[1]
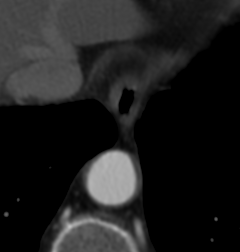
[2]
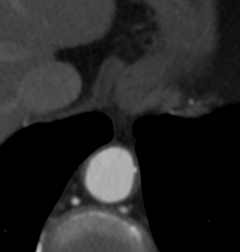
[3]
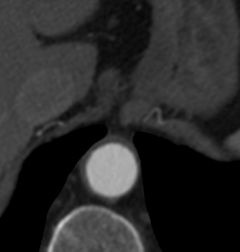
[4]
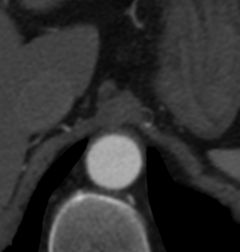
Axial CT angiography series of the aorta from top to bottom.
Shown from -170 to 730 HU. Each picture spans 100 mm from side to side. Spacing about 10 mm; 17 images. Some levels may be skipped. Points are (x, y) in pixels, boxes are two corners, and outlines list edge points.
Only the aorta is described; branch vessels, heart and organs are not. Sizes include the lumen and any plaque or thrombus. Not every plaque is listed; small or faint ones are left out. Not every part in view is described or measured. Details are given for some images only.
Image 2. Aorta outline (109, 148) (118, 148) (135, 158) (136, 188) (119, 199) (101, 199) (86, 183) (91, 161): not aneurysmal, dissected or narrowed, 23 x 21 mm.
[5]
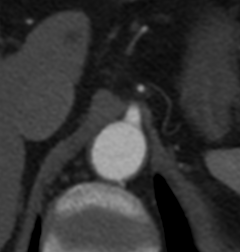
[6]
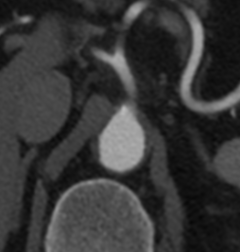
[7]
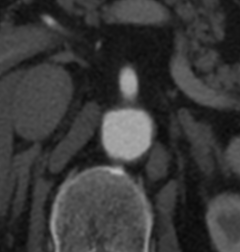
Image 5. Aorta outline (127, 121) (136, 124) (136, 129) (143, 138) (143, 155) (133, 172) (120, 178) (110, 178) (94, 162) (91, 139) (96, 134): not aneurysmal, dissected or narrowed, about 23 mm across.
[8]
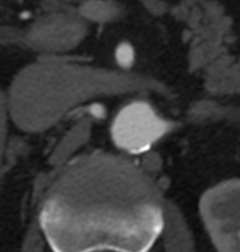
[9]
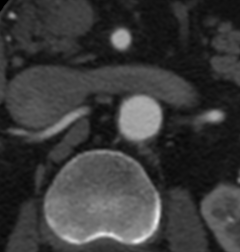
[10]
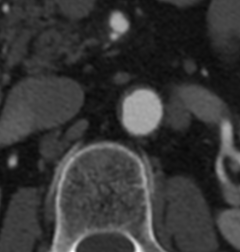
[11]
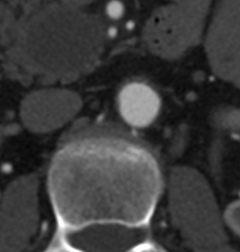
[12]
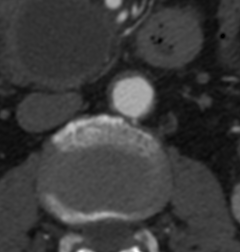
Image 12. Abdominal aorta outline (123, 70) (138, 70) (146, 76) (149, 101) (138, 114) (123, 112) (109, 96) (112, 81): not aneurysmal, dissected or narrowed, 19 x 17 mm. Contrast-filled lumen: (132, 96). Non-calcified wall material: (127, 74), along the right anterior wall.
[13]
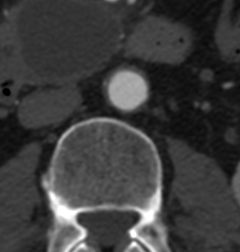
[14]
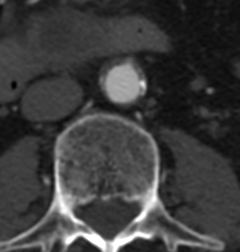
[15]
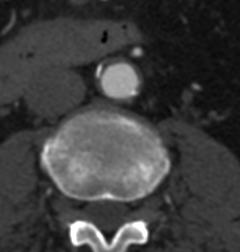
Image 13. Abdominal aorta outline (120, 67) (138, 68) (146, 76) (145, 95) (132, 107) (119, 106) (104, 86) (105, 77): no aneurysm, dissection or stenosis, about 18 mm across. Contrast-filled lumen: (127, 90).
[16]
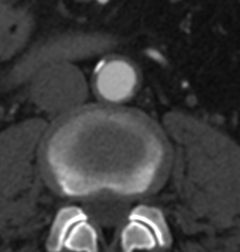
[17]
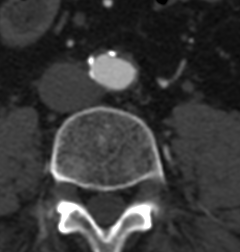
Image 16. Abdominal aorta outline (109, 55) (121, 55) (129, 59) (140, 72) (138, 91) (118, 103) (103, 103) (96, 98) (93, 91) (94, 67): single lumen, without aneurysm or stenosis, measuring 21 by 20 mm. Contrast-filled lumen: (116, 80). Non-calcified wall material: (100, 97), along the right posterior wall; (136, 72), along the left anterior wall. Calcified plaque: (100, 64), along the right anterior wall.
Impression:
No aneurysm, dissection or stenosis on these images. Atherosclerosis, with calcified and non-calcified wall material.